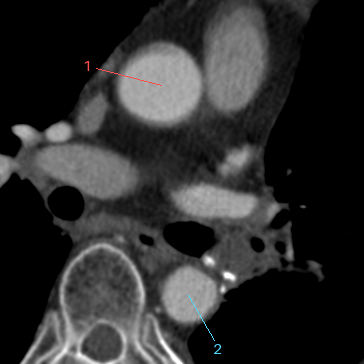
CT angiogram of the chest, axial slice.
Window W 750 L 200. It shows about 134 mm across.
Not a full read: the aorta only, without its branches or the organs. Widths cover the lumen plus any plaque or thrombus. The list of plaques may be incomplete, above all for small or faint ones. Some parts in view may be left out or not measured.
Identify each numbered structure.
1. Lumen of the proximal ascending aorta.
2. Lumen of the descending aorta.
No aneurysm, dissection or stenosis here.